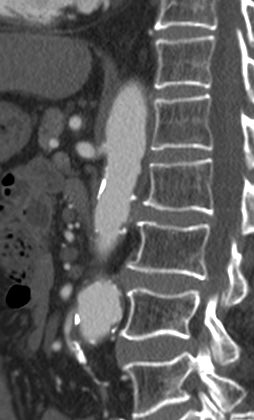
Sagittal CT angiogram reformat of the abdominal aorta.
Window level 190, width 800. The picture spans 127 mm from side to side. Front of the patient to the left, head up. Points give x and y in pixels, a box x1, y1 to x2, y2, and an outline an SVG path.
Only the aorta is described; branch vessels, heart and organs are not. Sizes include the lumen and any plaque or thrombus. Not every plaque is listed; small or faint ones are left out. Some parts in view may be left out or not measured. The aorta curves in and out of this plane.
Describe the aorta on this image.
[{"segment": "abdominal aorta", "location": "outline M129 80L146 86L152 104L145 185L128 212V234L112 253L97 255L95 240L88 236L95 235L91 216L95 215L103 171L104 158L99 157L98 148L106 136L102 128L110 106Z", "finding": "not aneurysmal, dissected or narrowed", "size": "greatest width here about 22 mm", "lumen": "outline M129 84L137 86L145 100V149L132 188L133 196L128 200L126 222L118 228L120 231L110 249L101 253L96 242L99 236L94 216L96 204L106 188L104 167L107 154L99 153L98 148L106 140V124L115 98Z, near 310 HU", "non-calcified wall material": "(x=140, y=184); (x=145, y=91); (x=149, y=108)", "wall calcification": "(x=103, y=184); (x=124, y=230); (x=132, y=198)"},
{"segment": "abdominal aorta", "location": "x1=68 y1=276 x2=124 y2=353", "finding": "no aneurysm, dissection or stenosis", "size": "up to about 24 mm wide on this picture", "lumen": "(x=99, y=306)", "non-calcified wall material": "(x=77, y=334); (x=91, y=280)", "wall calcification": "(x=77, y=320); (x=81, y=353)"}]